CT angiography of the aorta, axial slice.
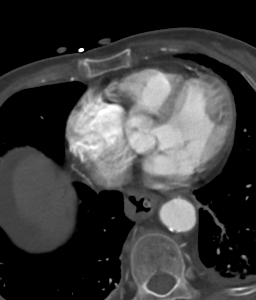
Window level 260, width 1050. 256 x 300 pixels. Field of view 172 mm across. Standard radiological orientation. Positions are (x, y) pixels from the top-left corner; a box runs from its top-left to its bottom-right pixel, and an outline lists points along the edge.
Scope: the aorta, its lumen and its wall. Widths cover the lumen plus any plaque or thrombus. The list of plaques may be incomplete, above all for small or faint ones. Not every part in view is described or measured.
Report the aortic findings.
Aorta (160, 198)-(195, 232): single lumen, without aneurysm or stenosis, 24 x 23 mm. Lumen: near 520 HU. Calcified plaque: (171, 229), on the posterior side.